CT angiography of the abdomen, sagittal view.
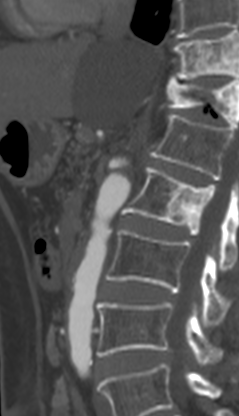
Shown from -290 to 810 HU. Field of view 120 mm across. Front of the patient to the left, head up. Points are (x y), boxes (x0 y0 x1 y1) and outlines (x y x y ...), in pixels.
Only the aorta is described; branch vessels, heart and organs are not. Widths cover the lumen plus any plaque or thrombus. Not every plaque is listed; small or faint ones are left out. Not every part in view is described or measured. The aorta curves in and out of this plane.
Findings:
Abdominal aorta outline (114 158 124 158 127 163 121 166 131 168 130 191 109 220 110 246 92 306 93 362 73 364 68 339 70 279 85 254 84 238 93 229 96 200): single lumen, without aneurysm or stenosis, up to about 14 mm wide on this picture. Non-calcified plaque or thrombus: outline (114 168 127 168 129 176 113 172), near 80 HU.
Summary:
No aneurysm, dissection or stenosis here. Atherosclerosis, with non-calcified plaque or thrombus.